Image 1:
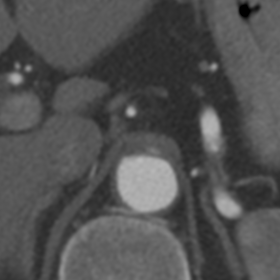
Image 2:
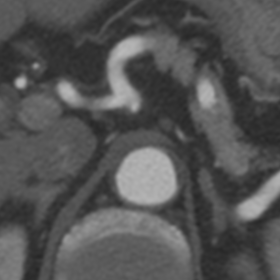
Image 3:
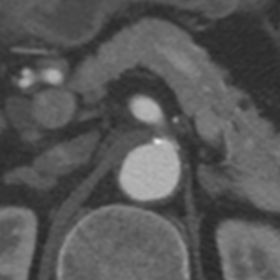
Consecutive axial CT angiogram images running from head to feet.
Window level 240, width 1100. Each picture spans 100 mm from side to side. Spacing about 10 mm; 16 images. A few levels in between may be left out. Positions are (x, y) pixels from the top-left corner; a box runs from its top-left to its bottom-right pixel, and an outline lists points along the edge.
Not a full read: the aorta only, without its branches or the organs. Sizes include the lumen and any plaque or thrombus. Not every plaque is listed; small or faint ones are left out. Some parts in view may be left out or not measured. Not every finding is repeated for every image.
Image 2. Aorta outline (140, 148) (162, 150) (174, 168) (176, 190) (158, 204) (136, 204) (118, 192) (117, 171) (124, 158): no aneurysm, dissection or stenosis, diameter about 21 mm.
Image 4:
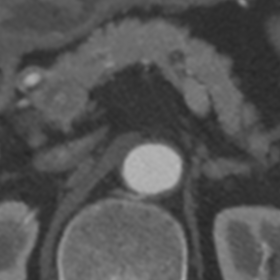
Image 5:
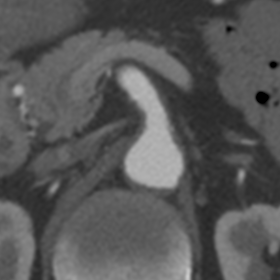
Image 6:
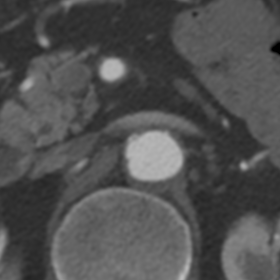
Image 4. Aorta outline (139, 145) (166, 145) (179, 156) (179, 177) (169, 189) (139, 194) (128, 185) (124, 177) (124, 160): single lumen, without aneurysm or stenosis, 21 x 18 mm.
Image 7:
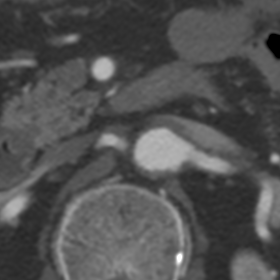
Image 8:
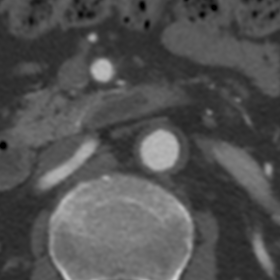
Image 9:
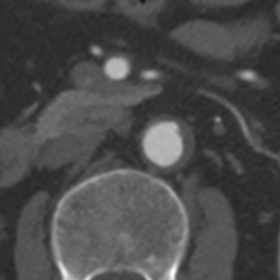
Image 7. Aorta outline (156, 128) (166, 128) (185, 141) (185, 160) (175, 170) (149, 170) (135, 160) (137, 141) (144, 133): single lumen, without aneurysm or stenosis, measuring 19 by 15 mm.
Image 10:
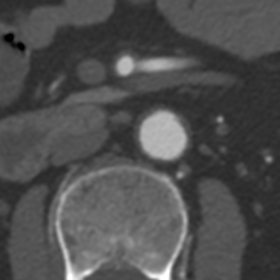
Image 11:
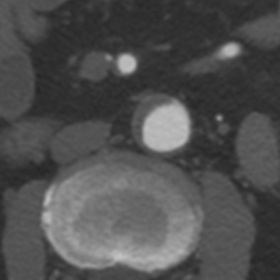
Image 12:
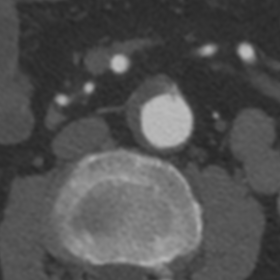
Image 11. Abdominal aorta outline (151, 94) (170, 96) (189, 117) (189, 136) (174, 149) (158, 151) (140, 144) (132, 136) (135, 108): no aneurysm, dissection or stenosis, measuring 22 by 20 mm. Patent lumen: (167, 128), along the left posterior wall. Non-calcified plaque or thrombus: (146, 105), on the right anterior side.
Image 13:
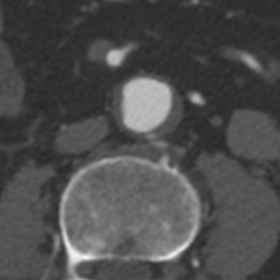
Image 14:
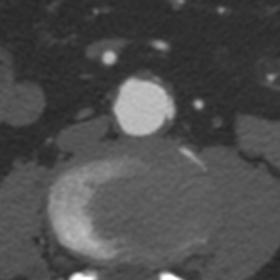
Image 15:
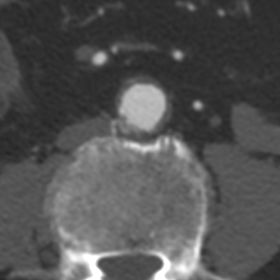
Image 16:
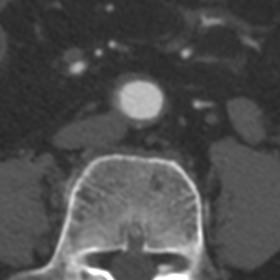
Image 16. Abdominal aorta outline (123, 73) (149, 73) (168, 100) (168, 113) (156, 125) (128, 127) (113, 117) (111, 85): single lumen, without aneurysm or stenosis, 22 x 19 mm. Patent lumen: (141, 99). Non-calcified plaque or thrombus: (124, 122), on the right posterior side; (158, 119), on the left posterior side.
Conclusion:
In the parts described, no aneurysm, dissection or stenosis on these images. Calcified plaque and non-calcified plaque or thrombus.